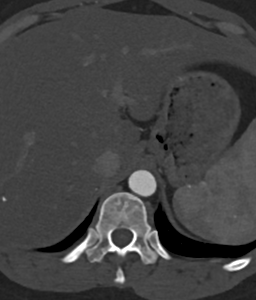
Axial CT angiogram image of the aorta.
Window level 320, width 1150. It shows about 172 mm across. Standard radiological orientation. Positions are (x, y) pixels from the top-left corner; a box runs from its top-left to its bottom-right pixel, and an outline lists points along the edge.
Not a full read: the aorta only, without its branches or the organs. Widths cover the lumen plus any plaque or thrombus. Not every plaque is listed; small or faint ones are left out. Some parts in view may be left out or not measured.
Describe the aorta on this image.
Aorta: (129, 171)-(154, 194)
- finding: unremarkable
- size: measuring 18 by 16 mm
- patent lumen: about 510 HU